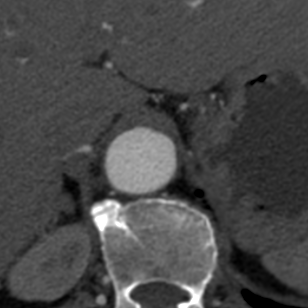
Axial CT angiography image of the aorta.
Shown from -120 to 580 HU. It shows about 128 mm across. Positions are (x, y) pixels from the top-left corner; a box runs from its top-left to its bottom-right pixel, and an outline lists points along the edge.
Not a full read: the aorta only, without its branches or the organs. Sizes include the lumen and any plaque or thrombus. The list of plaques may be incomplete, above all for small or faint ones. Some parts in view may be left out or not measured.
Findings:
Aorta (105, 128)-(175, 193): wider than usual, diameter about 29 mm.
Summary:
Mild dilatation of the aorta.